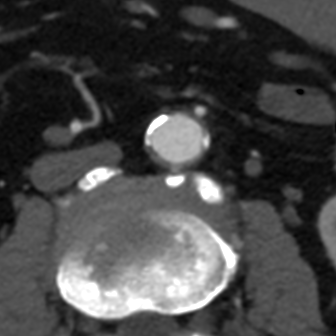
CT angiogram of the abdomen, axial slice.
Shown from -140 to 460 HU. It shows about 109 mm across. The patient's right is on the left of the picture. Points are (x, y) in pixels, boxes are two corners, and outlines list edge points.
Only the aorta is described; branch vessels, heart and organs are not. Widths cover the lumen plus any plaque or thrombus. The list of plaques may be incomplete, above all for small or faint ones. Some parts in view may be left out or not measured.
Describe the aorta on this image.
Abdominal aorta: (149, 113)-(208, 161)
- finding: not aneurysmal, dissected or narrowed
- size: short axis about 15 mm (oblique cut)
- contrast-filled lumen: about 280 HU
- calcified plaque: (158, 121), on the right anterior side